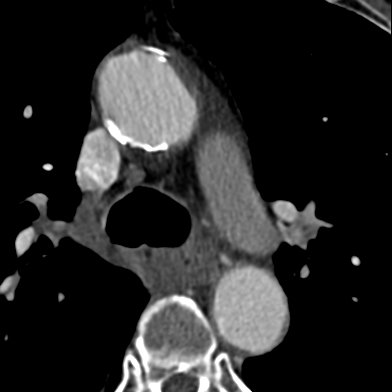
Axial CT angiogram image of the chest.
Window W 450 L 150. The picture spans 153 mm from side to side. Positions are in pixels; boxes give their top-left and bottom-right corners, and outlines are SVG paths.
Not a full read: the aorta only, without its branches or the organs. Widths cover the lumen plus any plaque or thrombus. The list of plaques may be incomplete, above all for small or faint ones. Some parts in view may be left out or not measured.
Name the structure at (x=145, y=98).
Patent lumen of the ascending aorta.
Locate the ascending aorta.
x1=92 y1=43 x2=196 y2=152.
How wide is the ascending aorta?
About 42 mm across.
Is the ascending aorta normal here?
Mildly dilated; no dissection or stenosis.
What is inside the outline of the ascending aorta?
Patent lumen: (x=145, y=98). Non-calcified plaque or thrombus: outline M122 43H137L138 48L107 59L100 72L98 92L103 111L99 113L92 97V73L104 55Z, on the right anterior side; outline M170 51L185 64L196 92L195 99L166 61Z, on the left anterior side. Calcified plaque: (x=148, y=148), along the posterior wall; (x=160, y=52), along the anterior wall.
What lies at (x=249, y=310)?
Patent lumen of the descending aorta.
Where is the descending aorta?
x1=214 y1=268 x2=286 y2=352.
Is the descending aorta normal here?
Wider than usual; no dissection or stenosis.
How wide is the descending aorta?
Measuring 34 by 28 mm.
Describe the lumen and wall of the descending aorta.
Patent lumen: about 220 HU.